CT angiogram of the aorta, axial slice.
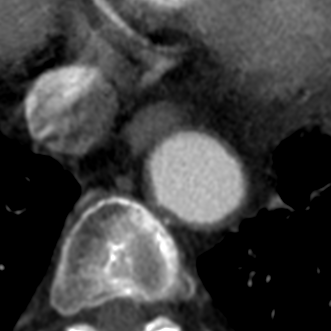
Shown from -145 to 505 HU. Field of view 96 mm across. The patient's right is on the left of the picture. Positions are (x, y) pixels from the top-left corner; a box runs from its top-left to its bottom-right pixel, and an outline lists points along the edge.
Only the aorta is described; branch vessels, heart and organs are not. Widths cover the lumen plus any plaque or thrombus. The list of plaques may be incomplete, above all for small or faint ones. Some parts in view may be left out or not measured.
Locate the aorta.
(153, 138)-(237, 219).
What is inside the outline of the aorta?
Lumen: near 320 HU.
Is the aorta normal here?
No aneurysm, dissection or stenosis.
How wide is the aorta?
Measuring 26 by 23 mm.